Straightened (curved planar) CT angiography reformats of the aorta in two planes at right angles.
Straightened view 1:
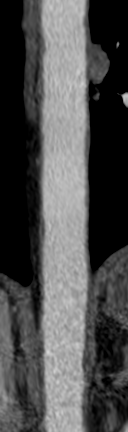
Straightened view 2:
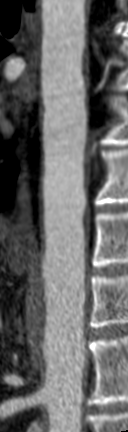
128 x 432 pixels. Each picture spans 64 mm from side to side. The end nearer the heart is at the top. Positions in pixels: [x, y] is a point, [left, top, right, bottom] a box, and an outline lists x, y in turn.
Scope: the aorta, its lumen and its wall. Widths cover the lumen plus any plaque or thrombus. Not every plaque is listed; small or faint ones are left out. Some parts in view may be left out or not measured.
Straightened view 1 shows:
Aorta from the descending thoracic part to the abdominal part: [37, 0, 89, 431]
- finding: not aneurysmal, dissected or narrowed
- size: up to about 23 mm wide on this picture
- non-calcified plaque or thrombus: [41, 84]
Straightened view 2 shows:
Aorta from the descending thoracic part to the abdominal part: [39, 0, 89, 431]
- finding: single lumen, without aneurysm or stenosis
- size: up to about 22 mm wide on this picture
- non-calcified plaque or thrombus: [85, 68]; [86, 178]
Conclusion:
No aneurysm, dissection or stenosis here. Atherosclerosis, with non-calcified plaque or thrombus.